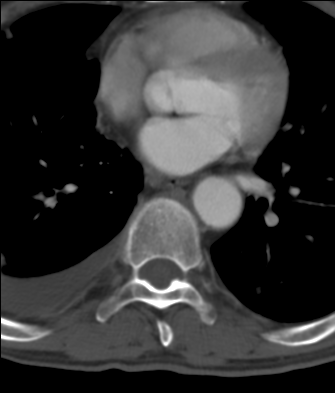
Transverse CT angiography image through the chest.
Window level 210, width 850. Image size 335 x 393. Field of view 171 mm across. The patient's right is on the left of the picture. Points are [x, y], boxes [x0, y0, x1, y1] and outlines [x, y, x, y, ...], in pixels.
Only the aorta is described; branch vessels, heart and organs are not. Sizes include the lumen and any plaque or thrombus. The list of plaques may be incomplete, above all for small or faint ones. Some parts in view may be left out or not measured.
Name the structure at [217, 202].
Lumen of the descending thoracic aorta.
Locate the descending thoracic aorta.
[195, 179, 239, 226].
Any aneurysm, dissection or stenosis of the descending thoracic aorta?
Not aneurysmal, dissected or narrowed.
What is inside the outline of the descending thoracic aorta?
Lumen: about 320 HU.
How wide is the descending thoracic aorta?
About 24 mm across.